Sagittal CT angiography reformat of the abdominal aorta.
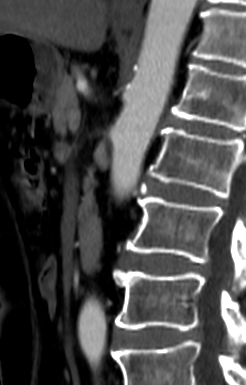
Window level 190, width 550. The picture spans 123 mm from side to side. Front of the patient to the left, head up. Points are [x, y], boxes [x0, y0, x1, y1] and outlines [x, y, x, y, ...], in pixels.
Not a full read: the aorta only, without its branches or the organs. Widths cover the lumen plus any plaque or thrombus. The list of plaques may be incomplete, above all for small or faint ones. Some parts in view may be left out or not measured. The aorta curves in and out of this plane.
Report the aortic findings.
Aorta from the descending thoracic part to the abdominal part outline [152, 0, 195, 0, 197, 3, 179, 45, 173, 86, 159, 115, 158, 131, 143, 153, 142, 168, 130, 190, 132, 194, 116, 196, 112, 142, 124, 106, 125, 88, 135, 73, 133, 66, 141, 50]: no aneurysm, dissection or stenosis, up to about 21 mm wide on this picture. Calcified plaque: [128, 86]; [135, 68].
Abdominal aorta [78, 299, 105, 361]: no aneurysm, dissection or stenosis, greatest width here about 14 mm.